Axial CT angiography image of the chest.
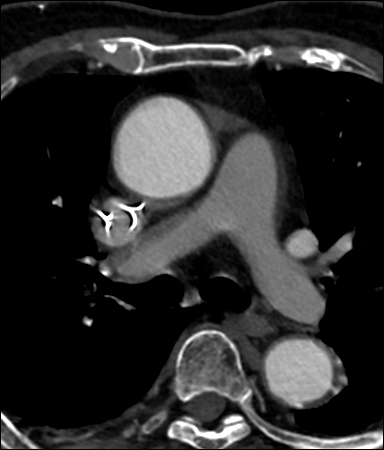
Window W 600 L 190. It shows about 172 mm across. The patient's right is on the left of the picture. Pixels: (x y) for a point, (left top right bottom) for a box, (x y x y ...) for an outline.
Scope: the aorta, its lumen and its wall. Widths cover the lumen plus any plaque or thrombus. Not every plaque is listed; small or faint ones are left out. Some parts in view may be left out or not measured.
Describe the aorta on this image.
Ascending aorta: (119 99 209 197)
- finding: mild dilatation
- size: about 42 mm across
Descending thoracic aorta: (266 338 330 407)
- finding: no aneurysm, dissection or stenosis
- size: 30 x 29 mm